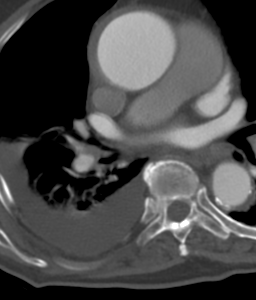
Axial CT angiogram image of the chest.
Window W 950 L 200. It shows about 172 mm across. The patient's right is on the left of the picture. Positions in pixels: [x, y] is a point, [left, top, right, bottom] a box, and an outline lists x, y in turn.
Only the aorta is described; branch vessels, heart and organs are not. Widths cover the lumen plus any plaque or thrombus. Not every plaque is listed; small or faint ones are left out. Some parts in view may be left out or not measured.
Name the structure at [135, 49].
Lumen of the ascending aorta.
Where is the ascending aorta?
[88, 7, 174, 90].
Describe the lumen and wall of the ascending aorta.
Lumen: about 370 HU. Non-calcified plaque or thrombus: [93, 44], along the right wall, about 70 HU.
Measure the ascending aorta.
Diameter about 57 mm.
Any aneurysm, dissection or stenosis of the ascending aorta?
Aneurysmal.
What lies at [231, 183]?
Lumen of the descending aorta.
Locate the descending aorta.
[213, 164, 251, 208].
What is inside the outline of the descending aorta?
Lumen: about 340 HU. Calcified plaque: [217, 199], on the right posterior side.
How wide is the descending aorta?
Diameter about 28 mm.
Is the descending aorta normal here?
Not aneurysmal, dissected or narrowed.